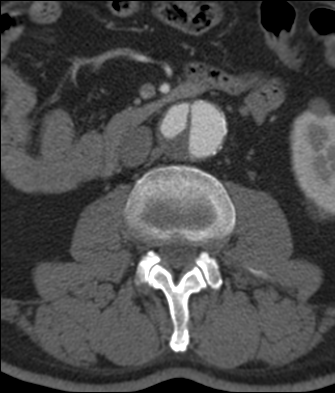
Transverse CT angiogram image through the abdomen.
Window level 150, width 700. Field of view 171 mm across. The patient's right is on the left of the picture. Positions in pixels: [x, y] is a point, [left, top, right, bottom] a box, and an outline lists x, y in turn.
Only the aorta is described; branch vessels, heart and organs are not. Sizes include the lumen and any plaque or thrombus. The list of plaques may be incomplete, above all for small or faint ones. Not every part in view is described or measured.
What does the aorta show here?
Abdominal aorta [156, 101, 226, 161]: dissection, measuring 37 by 31 mm. True lumen: outline [202, 101, 219, 110, 219, 114, 226, 122, 226, 128, 223, 130, 224, 137, 215, 150, 205, 156, 195, 156, 189, 150, 191, 116, 193, 104], along the left wall, near 280 HU. False lumen: outline [181, 103, 189, 105, 185, 127, 172, 138, 166, 137, 160, 129, 162, 121, 172, 106], on the right anterior side, about 280 HU. Non-calcified wall material: outline [187, 120, 190, 121, 188, 150, 190, 156, 194, 156, 196, 159, 190, 161, 172, 159, 159, 146, 156, 129, 159, 128, 166, 138, 172, 139, 186, 127], along the right posterior wall.